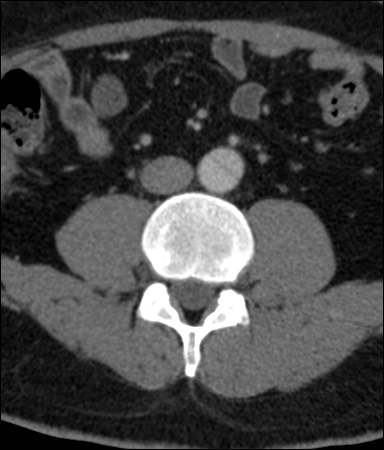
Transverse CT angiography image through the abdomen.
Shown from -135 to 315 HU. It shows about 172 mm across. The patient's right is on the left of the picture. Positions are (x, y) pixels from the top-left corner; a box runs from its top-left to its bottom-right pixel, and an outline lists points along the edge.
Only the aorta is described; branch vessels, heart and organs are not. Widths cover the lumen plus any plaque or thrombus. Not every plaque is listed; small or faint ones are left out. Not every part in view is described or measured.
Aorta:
Abdominal aorta (201, 150)-(240, 191): dissected, with a true and a false lumen, diameter about 19 mm. True lumen: outline (216, 150) (233, 152) (239, 158) (239, 176) (231, 173) (225, 164) (216, 161) (212, 156), on the left anterior side, about 130 HU. False lumen: outline (205, 158) (230, 177) (234, 177) (235, 183) (224, 191) (210, 189) (201, 179) (201, 162), along the right posterior wall, near 150 HU.
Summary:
Dissection of the abdominal aorta.